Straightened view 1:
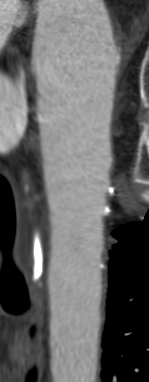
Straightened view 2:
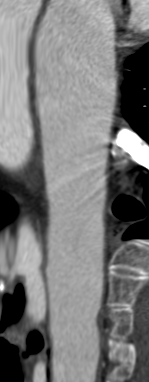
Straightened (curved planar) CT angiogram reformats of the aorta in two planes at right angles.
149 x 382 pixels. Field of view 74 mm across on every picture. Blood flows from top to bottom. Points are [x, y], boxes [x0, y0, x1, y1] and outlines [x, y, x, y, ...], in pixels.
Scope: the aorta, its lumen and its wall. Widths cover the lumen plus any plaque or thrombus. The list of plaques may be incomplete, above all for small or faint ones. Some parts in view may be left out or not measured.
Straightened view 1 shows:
Aorta from the ascending part to the descending thoracic part outline [38, 0, 101, 0, 119, 58, 106, 172, 117, 192, 103, 197, 100, 217, 99, 275, 109, 289, 103, 299, 107, 314, 96, 334, 95, 351, 103, 354, 98, 381, 49, 381, 53, 245, 34, 69]: mildly dilated in the ascending part, up to about 41 mm wide on this picture. Non-calcified plaque or thrombus: [98, 362]; outline [101, 301, 104, 303, 104, 311, 107, 314, 100, 318, 98, 308]; outline [102, 280, 109, 283, 109, 289, 104, 298, 100, 295]. Calcified plaque: [101, 265]; [111, 190].
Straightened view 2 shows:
Aorta from the ascending part to the descending thoracic part outline [51, 0, 98, 0, 114, 25, 115, 95, 105, 145, 101, 211, 98, 310, 104, 313, 104, 326, 98, 333, 98, 351, 103, 353, 98, 381, 50, 381, 54, 359, 47, 280, 51, 207, 36, 88, 36, 50]: borderline in width in the ascending part, below aneurysm size; no dissection or stenosis, up to about 39 mm wide on this picture. Non-calcified plaque or thrombus: [99, 365]; [100, 321].
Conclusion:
Mild dilatation of the ascending aorta. Borderline calibre of the ascending aorta. Atherosclerosis, with calcified plaque and non-calcified plaque or thrombus.